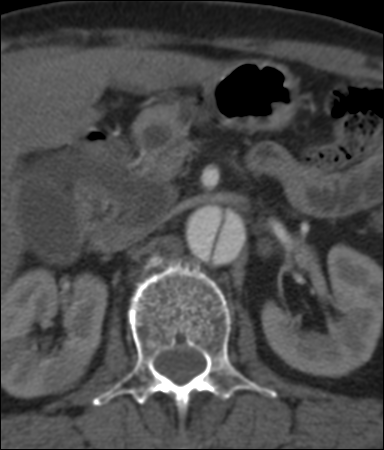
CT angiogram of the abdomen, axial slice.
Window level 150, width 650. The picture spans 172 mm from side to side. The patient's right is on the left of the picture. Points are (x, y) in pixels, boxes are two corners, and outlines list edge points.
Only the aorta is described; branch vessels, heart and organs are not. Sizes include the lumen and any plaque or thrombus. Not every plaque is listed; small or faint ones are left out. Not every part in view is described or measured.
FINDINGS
Abdominal aorta outline (197, 213) (236, 213) (240, 217) (243, 241) (235, 258) (215, 263) (204, 260) (191, 248) (189, 225): dissection, about 24 mm across. True lumen: (202, 230), on the right side. False lumen: outline (227, 213) (237, 214) (242, 221) (242, 246) (234, 258) (215, 263) (216, 245), on the left side, about 230 HU.
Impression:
Dissection of the abdominal aorta.